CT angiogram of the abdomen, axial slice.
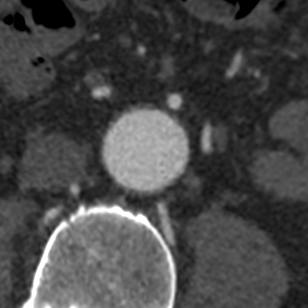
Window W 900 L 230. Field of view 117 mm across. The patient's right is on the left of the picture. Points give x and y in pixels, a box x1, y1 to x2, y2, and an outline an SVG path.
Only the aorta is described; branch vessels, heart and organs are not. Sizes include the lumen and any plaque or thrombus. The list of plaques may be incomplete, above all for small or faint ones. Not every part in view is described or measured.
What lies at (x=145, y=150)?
Lumen of the abdominal aorta.
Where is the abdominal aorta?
Outline M138 109L165 113L182 129L187 141V159L182 171L168 184L152 191H140L120 184L104 161L107 131L124 114Z.
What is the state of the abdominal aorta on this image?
Aneurysmal dilatation.
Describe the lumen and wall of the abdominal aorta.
Lumen: near 380 HU.
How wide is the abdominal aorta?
Diameter about 32 mm.